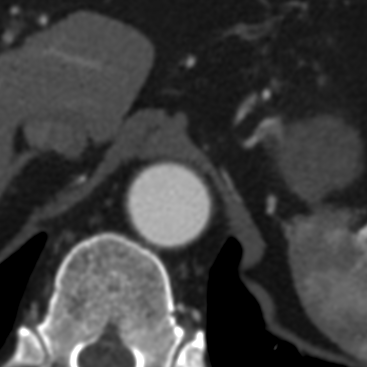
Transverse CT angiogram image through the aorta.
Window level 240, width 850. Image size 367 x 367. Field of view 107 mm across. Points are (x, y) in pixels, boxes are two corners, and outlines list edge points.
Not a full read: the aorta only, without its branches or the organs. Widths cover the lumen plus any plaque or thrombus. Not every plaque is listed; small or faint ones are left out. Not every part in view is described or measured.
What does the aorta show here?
[{"segment": "aorta", "location": "(127, 163)-(209, 245)", "finding": "no aneurysm, dissection or stenosis", "size": "about 24 mm across", "lumen": "near 400 HU"}]